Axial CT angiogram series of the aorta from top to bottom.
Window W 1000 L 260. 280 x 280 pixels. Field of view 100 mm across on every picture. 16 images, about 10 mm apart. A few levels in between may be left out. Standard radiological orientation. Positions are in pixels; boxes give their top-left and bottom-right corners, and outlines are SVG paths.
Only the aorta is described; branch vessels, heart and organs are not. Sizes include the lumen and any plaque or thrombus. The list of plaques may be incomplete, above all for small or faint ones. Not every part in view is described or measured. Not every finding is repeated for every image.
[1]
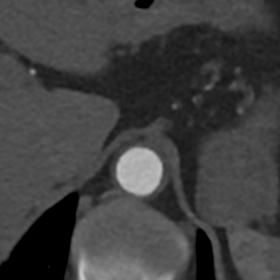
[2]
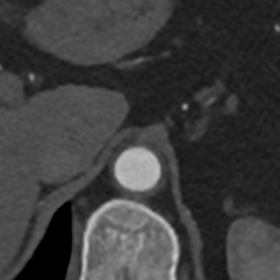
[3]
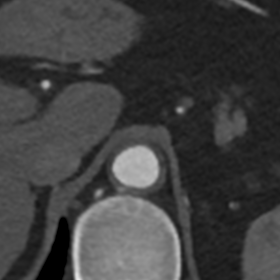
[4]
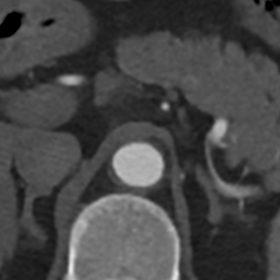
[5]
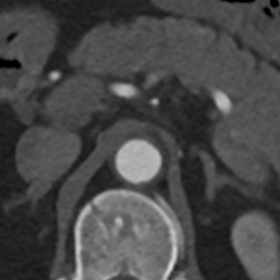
Image 4. Aorta x1=113 y1=144 x2=162 y2=186: unremarkable, measuring 18 by 15 mm.
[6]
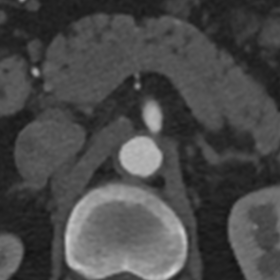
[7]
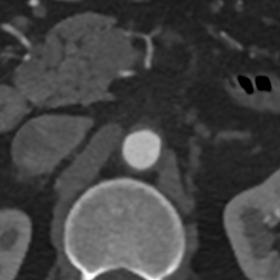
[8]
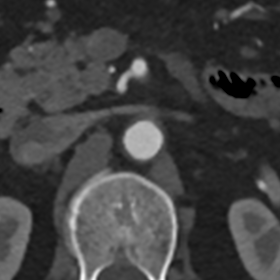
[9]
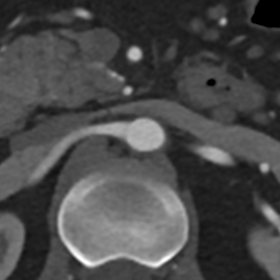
Image 7. Abdominal aorta x1=124 y1=131 x2=159 y2=167: normal, diameter about 13 mm.
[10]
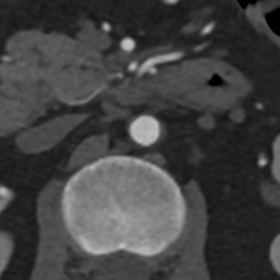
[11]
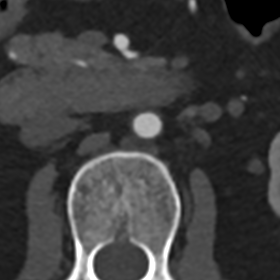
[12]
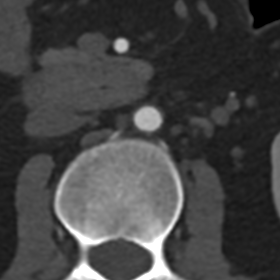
Image 12. Abdominal aorta x1=135 y1=108 x2=159 y2=130: normal, diameter about 9 mm.
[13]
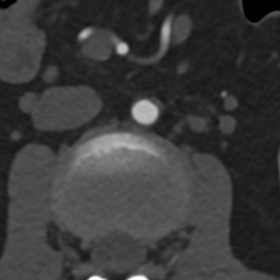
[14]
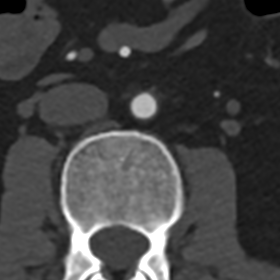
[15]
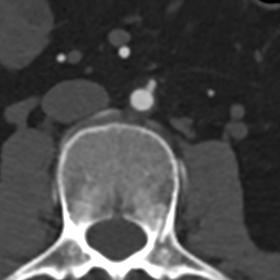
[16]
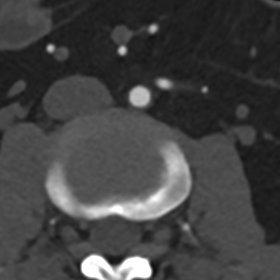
Image 13. Abdominal aorta x1=133 y1=101 x2=157 y2=122: normal, 9 x 8 mm.
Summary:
Normal aorta on these images.